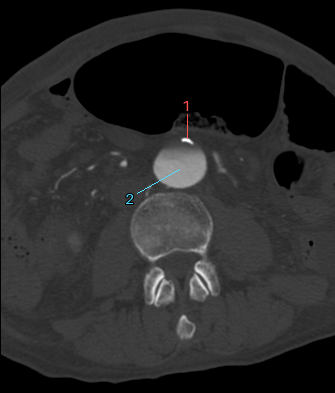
Transverse CT angiogram image through the abdomen.
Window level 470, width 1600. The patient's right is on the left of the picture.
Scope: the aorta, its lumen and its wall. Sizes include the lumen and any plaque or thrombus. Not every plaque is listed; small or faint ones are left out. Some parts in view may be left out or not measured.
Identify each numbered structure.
1. Calcified plaque in the abdominal aorta.
2. Contrast-filled lumen of the abdominal aorta.
No dissection or stenosis here. Calcified plaque.